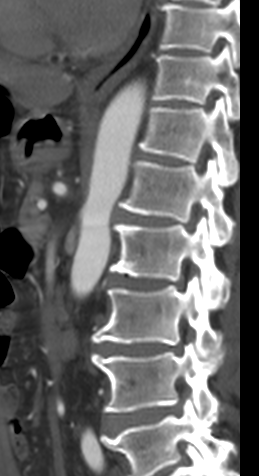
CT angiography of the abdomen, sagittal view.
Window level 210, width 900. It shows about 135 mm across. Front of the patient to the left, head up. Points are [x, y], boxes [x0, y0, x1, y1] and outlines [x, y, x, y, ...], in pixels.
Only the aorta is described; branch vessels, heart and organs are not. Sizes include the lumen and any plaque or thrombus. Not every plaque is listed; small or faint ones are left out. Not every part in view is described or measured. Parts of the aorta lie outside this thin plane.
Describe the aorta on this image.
Aorta from the diaphragm to the abdominal part outline [130, 85, 141, 85, 143, 88, 143, 110, 131, 146, 127, 175, 110, 212, 109, 252, 95, 284, 88, 293, 78, 295, 72, 287, 71, 272, 79, 243, 81, 209, 89, 193, 98, 131, 109, 105, 120, 92]: single lumen, without aneurysm or stenosis, greatest width here about 19 mm.